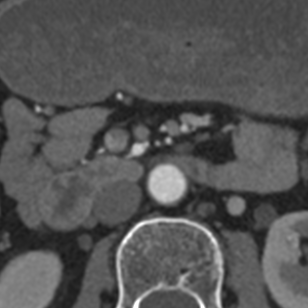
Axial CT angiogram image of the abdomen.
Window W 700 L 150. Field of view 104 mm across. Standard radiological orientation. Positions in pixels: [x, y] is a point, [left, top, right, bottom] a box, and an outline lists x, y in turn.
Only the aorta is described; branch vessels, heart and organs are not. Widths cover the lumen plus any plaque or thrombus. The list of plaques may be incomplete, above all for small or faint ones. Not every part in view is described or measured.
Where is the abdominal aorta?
[150, 165, 183, 200].
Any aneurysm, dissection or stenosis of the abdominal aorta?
Not aneurysmal, dissected or narrowed.
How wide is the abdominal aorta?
About 12 mm across.
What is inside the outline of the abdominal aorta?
Patent lumen: near 320 HU.